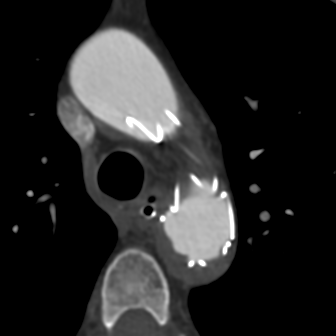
CT angiography of the upper chest, axial slice.
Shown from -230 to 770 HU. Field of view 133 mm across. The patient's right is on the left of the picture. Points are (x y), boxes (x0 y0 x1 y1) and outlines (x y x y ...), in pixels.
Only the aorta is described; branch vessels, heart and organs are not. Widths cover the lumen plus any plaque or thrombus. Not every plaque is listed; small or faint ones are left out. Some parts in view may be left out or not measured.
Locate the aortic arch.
Outline (107 28 133 33 162 64 179 103 179 125 170 137 160 142 139 140 95 118 89 110 77 105 70 84 73 57 89 38).
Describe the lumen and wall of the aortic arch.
Lumen: about 480 HU.
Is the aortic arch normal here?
Wider than usual; no dissection or stenosis.
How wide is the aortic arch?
About 35 mm wide, cut at a slant.
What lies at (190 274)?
False lumen of the descending thoracic aorta.
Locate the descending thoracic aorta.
Outline (200 180 211 180 228 196 226 223 229 236 235 242 235 254 231 264 218 277 206 282 188 282 173 274 159 254 156 229 161 216).
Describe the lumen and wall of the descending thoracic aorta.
True lumen: (198 230), on the anterior side. False lumen: outline (159 222 174 252 185 256 188 266 206 266 207 261 226 256 232 239 235 242 235 254 231 264 210 281 188 282 180 279 171 272 158 252 156 229), along the posterior wall, about 50 HU. Bright stent struts ring the lumen.
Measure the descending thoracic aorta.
Short axis about 30 mm (oblique cut).
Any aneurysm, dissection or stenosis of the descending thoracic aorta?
Dissection, with two lumens.